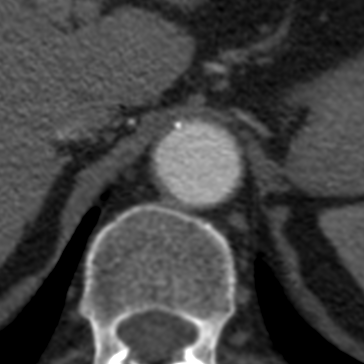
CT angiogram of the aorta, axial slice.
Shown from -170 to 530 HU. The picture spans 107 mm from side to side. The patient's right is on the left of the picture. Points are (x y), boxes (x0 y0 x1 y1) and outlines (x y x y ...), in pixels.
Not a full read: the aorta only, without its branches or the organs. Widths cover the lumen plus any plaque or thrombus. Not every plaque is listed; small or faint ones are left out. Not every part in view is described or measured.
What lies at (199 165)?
Contrast-filled lumen of the aorta.
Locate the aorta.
(156 118 239 205).
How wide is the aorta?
26 x 24 mm.
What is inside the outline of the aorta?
Contrast-filled lumen: about 270 HU. Wall calcification: (178 125), along the right anterior wall.
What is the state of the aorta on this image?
No aneurysm, dissection or stenosis.